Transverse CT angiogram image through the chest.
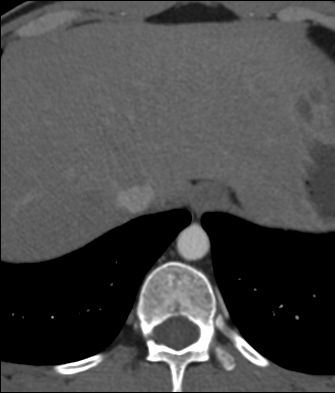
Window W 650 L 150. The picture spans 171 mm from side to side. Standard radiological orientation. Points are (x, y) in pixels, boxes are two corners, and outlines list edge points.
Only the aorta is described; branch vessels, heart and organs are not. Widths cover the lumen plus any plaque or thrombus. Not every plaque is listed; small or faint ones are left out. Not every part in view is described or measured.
Aorta:
Descending aorta (178, 227)-(206, 258): normal, measuring 17 by 15 mm.
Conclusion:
Normal aorta here.